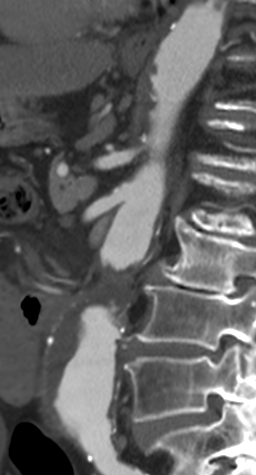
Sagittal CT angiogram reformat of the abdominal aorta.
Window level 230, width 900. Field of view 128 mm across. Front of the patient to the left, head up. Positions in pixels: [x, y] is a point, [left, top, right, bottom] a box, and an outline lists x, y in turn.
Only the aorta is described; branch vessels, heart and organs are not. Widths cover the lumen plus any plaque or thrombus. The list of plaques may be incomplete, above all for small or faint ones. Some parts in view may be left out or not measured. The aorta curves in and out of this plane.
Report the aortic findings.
Aorta from the descending thoracic part to the diaphragm outline [208, 0, 225, 15, 225, 25, 219, 27, 206, 65, 168, 120, 164, 144, 146, 143, 142, 137, 153, 136, 158, 125, 153, 116, 159, 103, 153, 96, 158, 92, 152, 81, 158, 73, 157, 54, 172, 33, 173, 22, 190, 7]: single lumen, without aneurysm or stenosis, greatest width here about 23 mm. Calcified plaque: [173, 26].
Abdominal aorta [102, 164, 164, 248]: not aneurysmal, dissected or narrowed, cut off-center by this plane. Non-calcified wall material: [158, 217].
Abdominal aorta [41, 242, 156, 456]: aneurysm, greatest width here about 37 mm. Contrast-filled lumen: [85, 391], about 430 HU. Non-calcified wall material: outline [113, 390, 117, 393, 113, 421, 110, 422, 107, 417]; outline [150, 242, 156, 243, 154, 252, 125, 285, 131, 299, 116, 314, 120, 324, 102, 306, 89, 306, 77, 320, 83, 333, 50, 401, 41, 377, 50, 353, 49, 325, 59, 332, 69, 315, 62, 309, 78, 304, 83, 289, 109, 275, 96, 268, 98, 254, 103, 264, 123, 269, 142, 259]; outline [116, 339, 121, 340, 124, 363, 121, 371, 117, 372, 119, 376, 117, 386, 114, 388, 114, 352, 116, 350, 114, 342]. Calcified plaque: [122, 330].